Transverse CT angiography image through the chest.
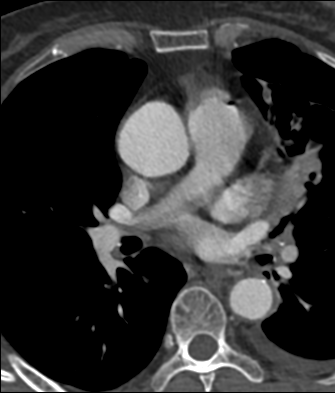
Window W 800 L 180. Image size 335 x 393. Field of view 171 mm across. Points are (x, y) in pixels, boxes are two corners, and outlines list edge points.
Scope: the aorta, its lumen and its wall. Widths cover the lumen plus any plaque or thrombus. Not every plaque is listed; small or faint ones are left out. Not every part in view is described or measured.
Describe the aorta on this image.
Ascending aorta (119, 102)-(188, 176): slightly wide (borderline), with no dissection or stenosis, diameter about 37 mm. Patent lumen: about 360 HU.
Descending aorta (228, 278)-(271, 319): no aneurysm, dissection or stenosis, measuring 23 by 21 mm. Wall calcification: (263, 281), on the left anterior side.